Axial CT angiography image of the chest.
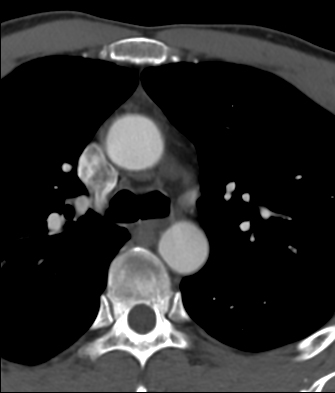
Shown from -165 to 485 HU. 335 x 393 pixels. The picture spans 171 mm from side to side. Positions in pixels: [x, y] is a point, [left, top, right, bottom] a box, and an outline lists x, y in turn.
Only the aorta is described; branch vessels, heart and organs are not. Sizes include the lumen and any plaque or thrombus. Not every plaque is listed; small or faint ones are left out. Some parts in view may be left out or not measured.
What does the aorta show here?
Ascending aorta [106, 115, 161, 169]: single lumen, without aneurysm or stenosis, 30 x 28 mm. Patent lumen: near 300 HU.
Descending aorta [159, 223, 206, 271]: normal, about 25 mm across. Patent lumen: near 270 HU.